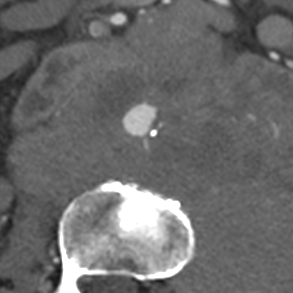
Axial CT angiography image of the abdomen.
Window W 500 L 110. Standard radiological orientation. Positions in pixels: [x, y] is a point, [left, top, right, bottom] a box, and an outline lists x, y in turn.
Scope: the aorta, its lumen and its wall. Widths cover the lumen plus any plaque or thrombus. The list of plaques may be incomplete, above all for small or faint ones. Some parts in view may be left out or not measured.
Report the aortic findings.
Abdominal aorta [125, 105, 153, 134]: single lumen, without aneurysm or stenosis.